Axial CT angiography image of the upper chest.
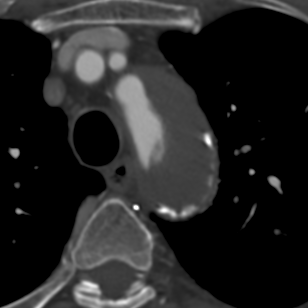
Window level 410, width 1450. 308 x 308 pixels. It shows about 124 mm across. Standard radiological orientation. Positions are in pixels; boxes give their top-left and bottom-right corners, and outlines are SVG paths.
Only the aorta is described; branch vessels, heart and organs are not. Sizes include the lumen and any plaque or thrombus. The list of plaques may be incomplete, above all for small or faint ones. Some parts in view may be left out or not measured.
FINDINGS
Aortic arch x1=111 y1=65 x2=215 y2=214: non-enhancing thickening of the wall that narrows the lumen, cut lengthwise, about 32 mm wide. Patent lumen: outline M124 75H135L142 82L145 95L162 122V156L160 160L151 159L147 168L139 161L123 107L114 93L118 81Z, 25% of the cross-section. Wall thickening: (x=181, y=175).
Conclusion:
Non-enhancing wall thickening of the aortic arch.